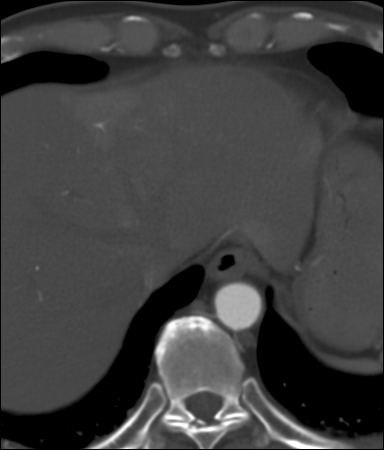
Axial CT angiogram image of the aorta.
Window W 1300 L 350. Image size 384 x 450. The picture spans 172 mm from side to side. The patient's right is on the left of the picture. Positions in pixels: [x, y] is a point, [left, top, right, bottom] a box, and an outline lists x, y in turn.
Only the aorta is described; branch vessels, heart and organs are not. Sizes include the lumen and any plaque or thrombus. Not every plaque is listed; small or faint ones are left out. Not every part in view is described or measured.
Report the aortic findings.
Aorta outline [234, 282, 243, 282, 253, 287, 261, 301, 260, 314, 255, 322, 243, 329, 231, 329, 216, 317, 216, 293, 225, 285]: single lumen, without aneurysm or stenosis, diameter about 21 mm. Patent lumen: near 590 HU.